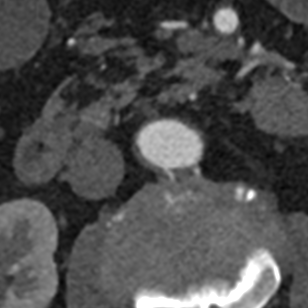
Axial CT angiogram image of the abdomen.
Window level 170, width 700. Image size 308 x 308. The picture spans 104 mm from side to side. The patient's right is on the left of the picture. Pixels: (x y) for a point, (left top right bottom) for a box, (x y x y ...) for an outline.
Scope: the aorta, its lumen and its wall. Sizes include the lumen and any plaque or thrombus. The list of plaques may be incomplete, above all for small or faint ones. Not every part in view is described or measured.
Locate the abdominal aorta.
(140 121 198 166).
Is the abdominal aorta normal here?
No aneurysm, dissection or stenosis.
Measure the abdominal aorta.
About 15 mm wide, cut at a slant.
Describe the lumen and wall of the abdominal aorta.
Patent lumen: about 310 HU.